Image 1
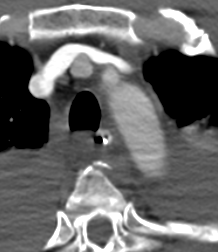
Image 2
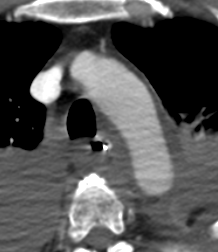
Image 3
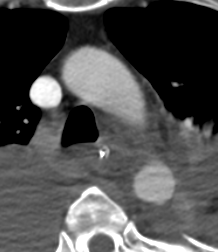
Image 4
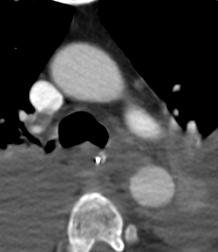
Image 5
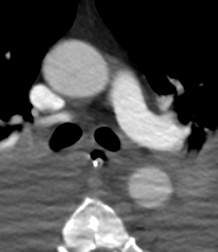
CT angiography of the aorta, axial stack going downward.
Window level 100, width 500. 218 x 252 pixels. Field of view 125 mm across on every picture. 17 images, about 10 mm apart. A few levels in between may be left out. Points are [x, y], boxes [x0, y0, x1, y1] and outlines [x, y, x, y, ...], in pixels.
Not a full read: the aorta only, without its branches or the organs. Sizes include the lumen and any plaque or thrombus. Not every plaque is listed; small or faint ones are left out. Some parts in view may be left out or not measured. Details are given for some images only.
Image 2. Aortic arch outline [82, 52, 91, 52, 101, 58, 111, 58, 119, 70, 134, 74, 145, 85, 156, 111, 164, 145, 171, 157, 172, 180, 165, 191, 147, 193, 136, 183, 132, 158, 125, 138, 109, 116, 94, 101, 84, 95, 82, 84, 70, 74, 72, 62]: not aneurysmal, dissected or narrowed, seen along its length, about 27 mm in width.
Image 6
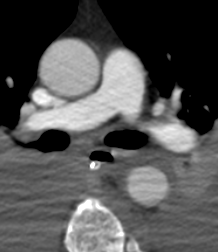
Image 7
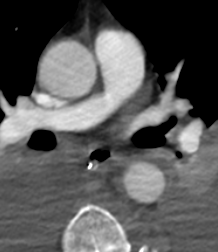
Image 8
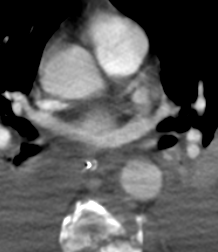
Image 8. Proximal ascending aorta outline [72, 46, 79, 46, 92, 56, 92, 64, 88, 71, 85, 86, 85, 95, 77, 99, 59, 99, 42, 88, 40, 64, 43, 61, 47, 61, 55, 51, 61, 51]: not aneurysmal, dissected or narrowed, 33 x 29 mm. Descending aorta outline [131, 160, 154, 164, 162, 172, 161, 186, 154, 197, 146, 199, 131, 198, 123, 189, 120, 182, 120, 173]: single lumen, without aneurysm or stenosis, about 24 mm across.
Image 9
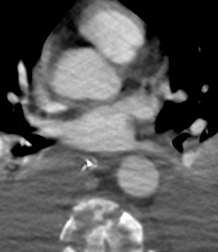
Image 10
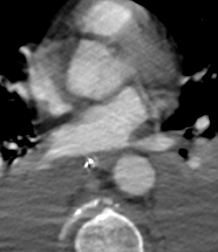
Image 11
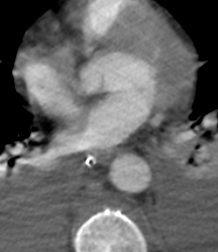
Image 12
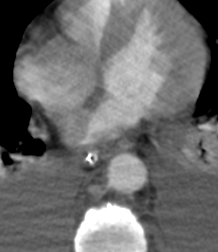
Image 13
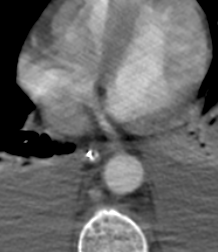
Image 11. Descending aorta outline [126, 153, 140, 157, 149, 168, 150, 179, 148, 185, 141, 190, 121, 190, 110, 179, 111, 163, 118, 155]: not aneurysmal, dissected or narrowed, diameter about 23 mm.
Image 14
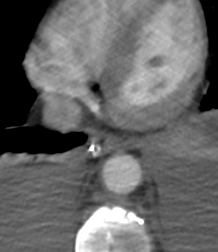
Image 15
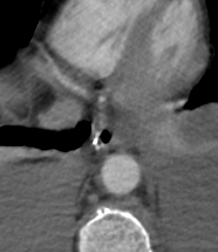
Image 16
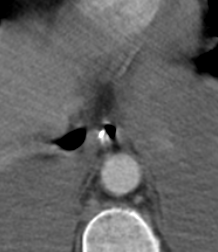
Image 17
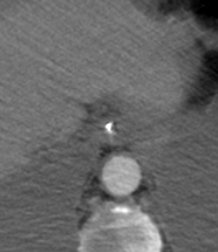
Image 15. Aorta outline [110, 155, 127, 155, 138, 164, 138, 181, 127, 193, 110, 192, 103, 184, 101, 169, 104, 161]: single lumen, without aneurysm or stenosis, measuring 23 by 22 mm.
Summary:
Borderline calibre of the ascending aorta, seen on image 5. In the parts described, no dissection or stenosis on these images.